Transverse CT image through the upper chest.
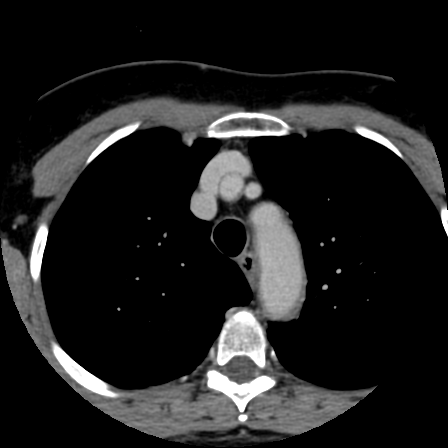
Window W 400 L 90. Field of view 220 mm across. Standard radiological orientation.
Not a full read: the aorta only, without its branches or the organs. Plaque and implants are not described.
The image passes through the aortic arch.
IMPRESSION
Contrast-enhanced, venous phase. Attenuation in the aorta is near 150 HU. No aneurysm or dissection.